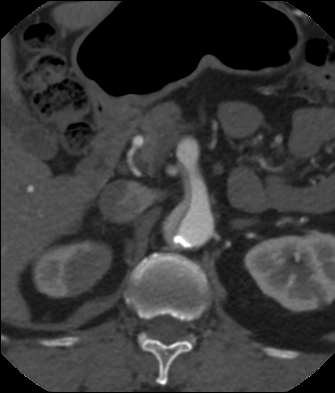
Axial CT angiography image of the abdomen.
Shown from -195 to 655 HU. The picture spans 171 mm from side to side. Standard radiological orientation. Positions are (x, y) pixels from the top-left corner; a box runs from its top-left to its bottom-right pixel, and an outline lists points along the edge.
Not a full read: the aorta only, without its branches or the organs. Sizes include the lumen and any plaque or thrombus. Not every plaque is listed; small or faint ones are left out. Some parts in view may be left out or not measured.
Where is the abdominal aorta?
Outline (180, 204) (211, 213) (213, 233) (202, 244) (176, 247) (166, 237) (165, 223).
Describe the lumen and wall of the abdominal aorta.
True lumen: (197, 226), along the left wall, about 350 HU. False lumen: outline (177, 207) (183, 209) (175, 226) (169, 231) (180, 245) (179, 247) (176, 247) (167, 238) (169, 235) (165, 229) (165, 224) (169, 222) (169, 216), along the right wall, about 220 HU. Wall calcification: (178, 239), on the right posterior side.
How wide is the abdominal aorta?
Measuring 26 by 22 mm.
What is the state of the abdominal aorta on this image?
Dissection.